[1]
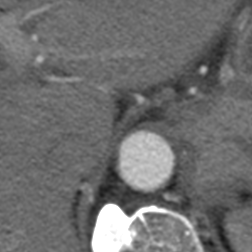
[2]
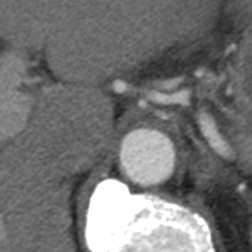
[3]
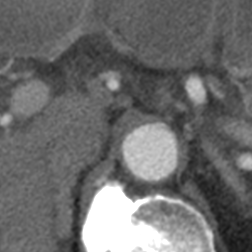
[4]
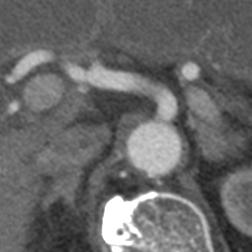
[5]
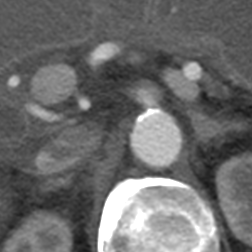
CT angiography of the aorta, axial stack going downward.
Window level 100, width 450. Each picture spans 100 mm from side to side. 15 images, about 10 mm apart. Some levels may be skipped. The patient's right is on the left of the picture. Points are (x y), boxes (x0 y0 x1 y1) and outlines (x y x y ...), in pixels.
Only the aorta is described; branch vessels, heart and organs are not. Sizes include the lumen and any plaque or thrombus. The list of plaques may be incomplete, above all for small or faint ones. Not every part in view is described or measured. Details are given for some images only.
Image 1. Aorta outline (138 132 157 135 172 154 171 171 153 187 133 185 121 170 121 147): no aneurysm, dissection or stenosis, diameter about 21 mm.
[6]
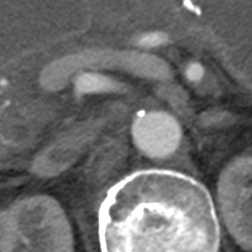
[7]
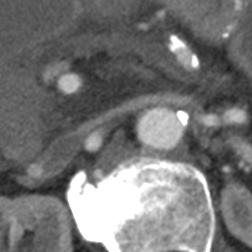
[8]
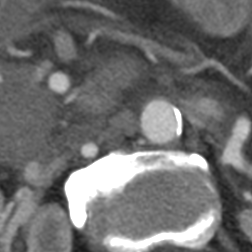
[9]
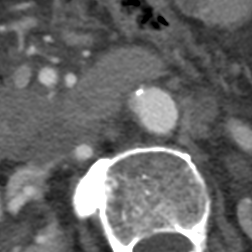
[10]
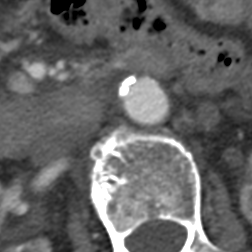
Image 9. Abdominal aorta outline (138 90 159 90 174 103 176 117 167 131 155 131 141 120 134 107 134 94): not aneurysmal, dissected or narrowed, about 14 mm wide, cut at a slant. Wall calcification: (139 92), on the right anterior side.
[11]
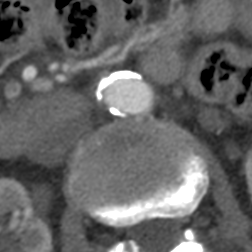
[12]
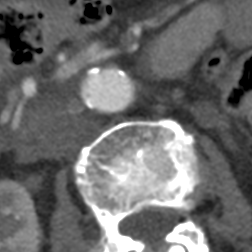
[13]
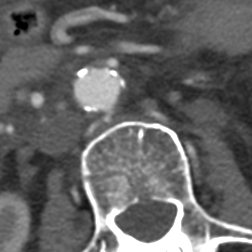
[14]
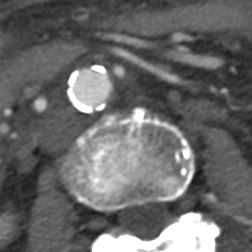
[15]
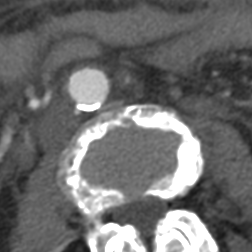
Image 13. Abdominal aorta outline (82 68 113 68 122 77 122 85 111 104 97 111 86 111 82 107 82 102 75 95 77 73): not aneurysmal, dissected or narrowed, about 19 mm across. Wall calcification: (82 72), on the right anterior side; (87 108), on the posterior side; (113 73), along the left anterior wall.
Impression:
No aneurysm, dissection or stenosis on these images. Atherosclerosis, with calcified plaque.